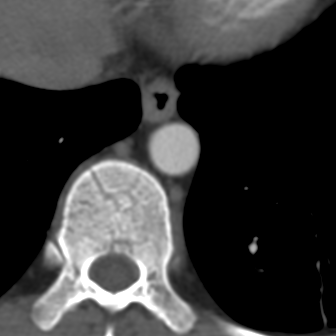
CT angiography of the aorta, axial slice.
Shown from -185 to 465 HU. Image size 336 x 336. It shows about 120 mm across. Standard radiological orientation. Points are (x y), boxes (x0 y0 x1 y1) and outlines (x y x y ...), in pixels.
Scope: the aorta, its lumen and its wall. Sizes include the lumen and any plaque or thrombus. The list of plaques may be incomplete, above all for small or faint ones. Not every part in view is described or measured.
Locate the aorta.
Outline (172 124 185 126 197 144 193 162 181 172 162 170 154 162 151 151 156 132).
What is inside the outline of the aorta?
Lumen: near 260 HU.
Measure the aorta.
Measuring 18 by 17 mm.
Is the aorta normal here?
Normal.